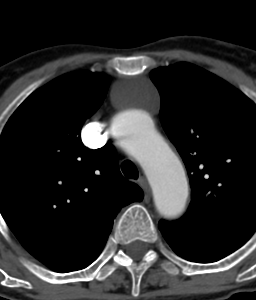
CT angiography of the upper chest, axial slice.
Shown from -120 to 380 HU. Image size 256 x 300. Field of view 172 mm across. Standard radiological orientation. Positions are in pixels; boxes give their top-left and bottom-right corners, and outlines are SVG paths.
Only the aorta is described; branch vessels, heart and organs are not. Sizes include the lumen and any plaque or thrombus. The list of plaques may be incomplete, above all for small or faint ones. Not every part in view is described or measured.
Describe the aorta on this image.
[{"segment": "aortic arch", "location": "outline M131 110L143 112L150 118L154 130L180 163L186 181L187 194L182 209L176 214L166 215L159 210L145 169L140 162L109 133L113 119L120 113Z", "finding": "no aneurysm, dissection or stenosis", "size": "cut lengthwise, about 26 mm wide", "contrast-filled lumen": "near 250 HU"}]